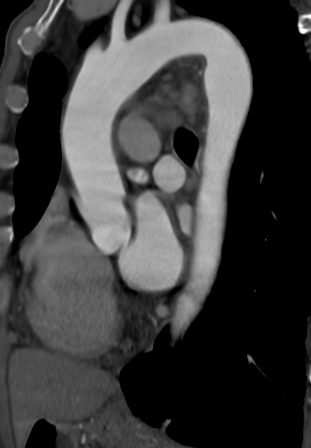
Oblique sagittal (candy-cane) CT angiography reformat of the thoracic aorta.
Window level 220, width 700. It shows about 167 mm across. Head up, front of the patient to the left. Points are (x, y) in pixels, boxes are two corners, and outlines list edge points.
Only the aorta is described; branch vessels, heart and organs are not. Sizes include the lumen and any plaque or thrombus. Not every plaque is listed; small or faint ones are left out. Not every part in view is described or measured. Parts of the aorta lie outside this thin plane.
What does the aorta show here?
Aorta from the ascending part to the descending thoracic part outline (163, 11) (170, 22) (207, 20) (229, 32) (245, 55) (251, 87) (225, 174) (216, 267) (194, 314) (181, 326) (178, 309) (194, 263) (209, 121) (206, 57) (170, 58) (116, 111) (111, 148) (122, 184) (76, 184) (62, 138) (71, 90) (88, 50) (105, 48) (121, 32) (132, 39): single lumen, without aneurysm or stenosis, greatest width here about 30 mm.